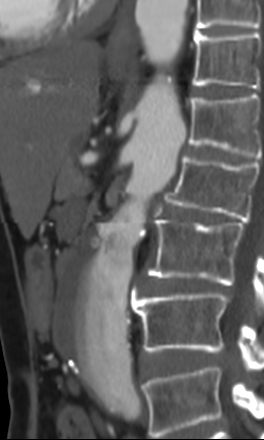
Sagittal CT angiogram reformat of the abdominal aorta.
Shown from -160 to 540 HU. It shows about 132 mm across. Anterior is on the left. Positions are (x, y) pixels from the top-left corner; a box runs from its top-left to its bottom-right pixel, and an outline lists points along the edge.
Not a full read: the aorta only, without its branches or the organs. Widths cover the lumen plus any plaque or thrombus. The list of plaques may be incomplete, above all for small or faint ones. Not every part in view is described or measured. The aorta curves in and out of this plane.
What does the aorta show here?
[{"segment": "descending aorta", "location": "(136, 0)-(190, 72)", "finding": "not aneurysmal, dissected or narrowed", "size": "cut off-center by this plane", "non-calcified wall material": "(164, 68); (176, 58); (187, 13)"},
{"segment": "aorta from the diaphragm to the abdominal part", "location": "outline (159, 75) (171, 78) (186, 134) (176, 154) (175, 172) (178, 176) (167, 185) (160, 202) (144, 208) (144, 219) (148, 222) (143, 223) (146, 226) (143, 230) (120, 212) (129, 202) (123, 193) (133, 169) (121, 151) (137, 124) (131, 113) (148, 85)", "finding": "no dissection or stenosis seen; the true width is hard to judge on this cut", "size": "greatest width here about 25 mm", "non-calcified wall material": "outline (163, 188) (165, 190) (160, 202) (152, 207) (146, 207) (145, 203) (153, 193) (159, 193)"},
{"segment": "abdominal aorta", "location": "(50, 212)-(144, 409)", "finding": "aneurysmal", "size": "up to about 38 mm wide on this picture", "contrast-filled lumen": "(108, 326)", "non-calcified wall material": "outline (95, 223) (102, 240) (89, 273) (85, 349) (93, 386) (104, 400) (106, 409) (98, 409) (98, 403) (80, 383) (80, 374) (59, 353) (50, 334) (57, 309) (54, 294) (62, 287) (67, 270) (64, 265) (69, 261) (70, 251) (82, 247) (80, 241); (107, 218); (128, 337)"}]